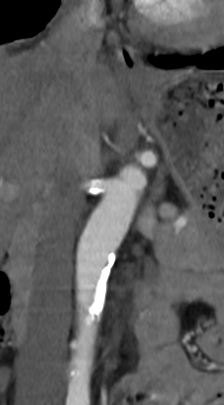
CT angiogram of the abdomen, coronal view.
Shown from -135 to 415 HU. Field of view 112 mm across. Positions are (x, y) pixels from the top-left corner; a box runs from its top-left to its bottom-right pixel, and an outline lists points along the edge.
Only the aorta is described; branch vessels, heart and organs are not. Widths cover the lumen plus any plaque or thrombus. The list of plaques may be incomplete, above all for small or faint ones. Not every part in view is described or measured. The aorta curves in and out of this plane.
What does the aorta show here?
Abdominal aorta outline (124, 169) (137, 169) (144, 184) (135, 191) (134, 208) (113, 250) (115, 258) (106, 280) (101, 310) (94, 322) (87, 380) (75, 379) (69, 370) (77, 354) (74, 344) (80, 334) (78, 247) (106, 195) (107, 185) (121, 179): not aneurysmal, dissected or narrowed, up to about 18 mm wide on this picture. Calcified plaque: (111, 259).